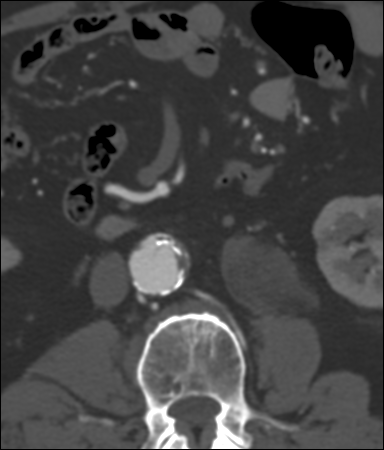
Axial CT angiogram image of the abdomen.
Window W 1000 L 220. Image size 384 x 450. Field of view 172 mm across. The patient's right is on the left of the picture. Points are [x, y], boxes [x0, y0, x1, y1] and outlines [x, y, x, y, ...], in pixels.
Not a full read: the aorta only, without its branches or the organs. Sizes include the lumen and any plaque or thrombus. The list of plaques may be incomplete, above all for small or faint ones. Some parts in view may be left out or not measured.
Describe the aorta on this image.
Abdominal aorta: [129, 234, 186, 294]
- finding: mildly dilated
- size: 28 x 26 mm
- patent lumen: outline [146, 238, 152, 240, 153, 249, 167, 248, 174, 256, 173, 260, 177, 261, 174, 281, 167, 287, 143, 287, 132, 278, 129, 260, 132, 252], about 380 HU
- wall calcification: [159, 243], along the left anterior wall; [179, 283], along the left posterior wall